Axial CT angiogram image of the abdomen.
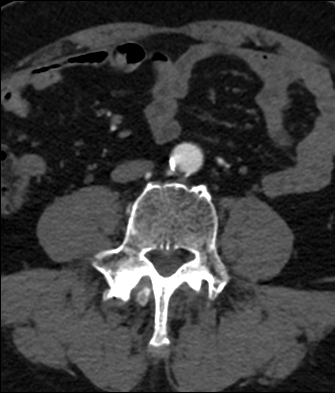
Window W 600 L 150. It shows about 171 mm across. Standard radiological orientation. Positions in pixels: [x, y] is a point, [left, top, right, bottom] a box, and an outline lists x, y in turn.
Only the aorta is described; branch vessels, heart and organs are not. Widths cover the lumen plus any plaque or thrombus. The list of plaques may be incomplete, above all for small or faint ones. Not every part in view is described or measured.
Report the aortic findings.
Abdominal aorta: outline [181, 144, 194, 145, 201, 155, 199, 166, 189, 176, 173, 172, 169, 167, 169, 157]
- finding: single lumen, without aneurysm or stenosis
- size: 18 x 15 mm
- contrast-filled lumen: [189, 157]
- wall calcification: [172, 162], along the right wall